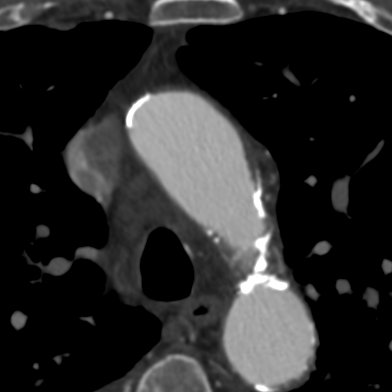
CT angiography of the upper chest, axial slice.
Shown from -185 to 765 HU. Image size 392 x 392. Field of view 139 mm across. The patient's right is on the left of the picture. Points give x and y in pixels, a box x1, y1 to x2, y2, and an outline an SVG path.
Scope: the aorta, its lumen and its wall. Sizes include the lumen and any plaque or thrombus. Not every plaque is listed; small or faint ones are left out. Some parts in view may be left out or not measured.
Findings:
Aortic arch outline M145 92H190L207 101L234 128L247 168L260 175L268 262L275 275L292 288L315 328L311 361L283 389L254 391L231 372L224 346L225 319L244 278L242 264L224 240H216L169 194L124 132L129 107Z: wall partly thickened by plaque, partly outside the picture. Wall calcification: (x=129, y=119); (x=257, y=202); (x=260, y=265); (x=262, y=388).
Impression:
Wall thickening in part of the aortic arch. Aortic wall calcification.